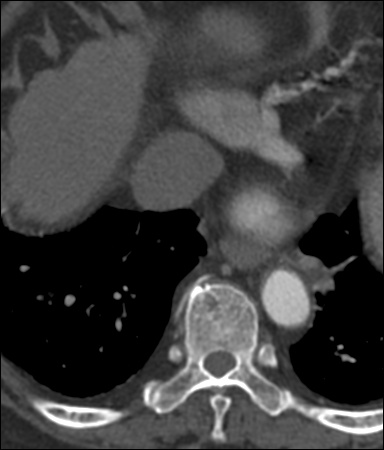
CT angiogram of the chest, axial slice.
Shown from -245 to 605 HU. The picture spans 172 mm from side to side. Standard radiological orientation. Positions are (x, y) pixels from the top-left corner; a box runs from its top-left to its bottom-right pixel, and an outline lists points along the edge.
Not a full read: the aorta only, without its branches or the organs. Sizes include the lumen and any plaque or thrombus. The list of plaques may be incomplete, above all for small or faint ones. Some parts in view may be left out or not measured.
FINDINGS
Descending aorta (263, 270)-(308, 324): no aneurysm, dissection or stenosis, short axis about 20 mm (oblique cut).
IMPRESSION
No aneurysm, dissection or stenosis here.